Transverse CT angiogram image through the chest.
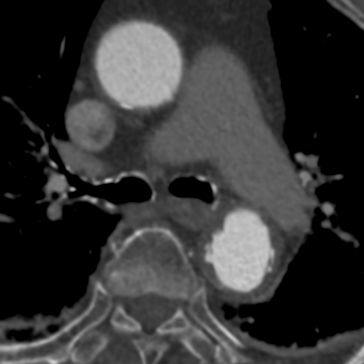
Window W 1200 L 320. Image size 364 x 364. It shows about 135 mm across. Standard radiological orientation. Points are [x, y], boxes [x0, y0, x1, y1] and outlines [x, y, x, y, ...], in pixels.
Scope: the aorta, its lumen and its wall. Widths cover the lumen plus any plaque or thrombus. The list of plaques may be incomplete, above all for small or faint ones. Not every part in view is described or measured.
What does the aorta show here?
Ascending aorta [95, 21, 182, 108]: single lumen, without aneurysm or stenosis, about 33 mm across.
Descending aorta [198, 208, 282, 298]: mild dilatation, diameter about 32 mm. Lumen: [229, 253], near 600 HU. Non-calcified wall material: [208, 274], on the right posterior side.